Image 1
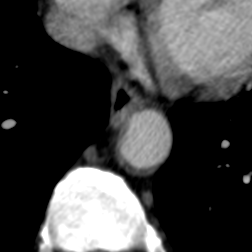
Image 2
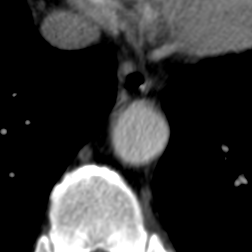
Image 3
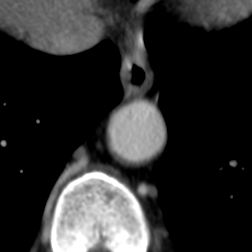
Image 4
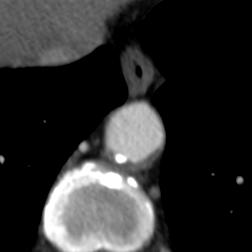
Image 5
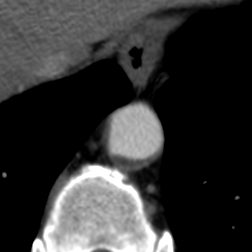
Consecutive axial CT angiogram images running from head to feet.
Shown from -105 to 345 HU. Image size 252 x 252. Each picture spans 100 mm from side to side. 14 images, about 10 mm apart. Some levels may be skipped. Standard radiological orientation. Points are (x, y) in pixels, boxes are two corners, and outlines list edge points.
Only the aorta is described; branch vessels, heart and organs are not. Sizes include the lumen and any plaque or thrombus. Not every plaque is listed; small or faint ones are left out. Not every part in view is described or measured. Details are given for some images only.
Image 5. Descending aorta (101, 105)-(160, 166): not aneurysmal, dissected or narrowed, measuring 25 by 24 mm. Patent lumen: (135, 132). Non-calcified wall material: (106, 144), on the right posterior side.
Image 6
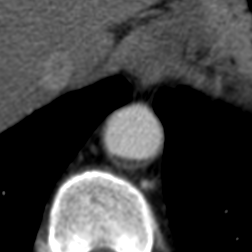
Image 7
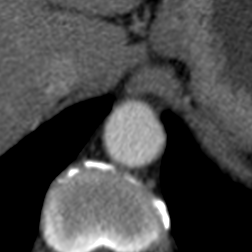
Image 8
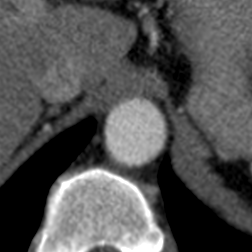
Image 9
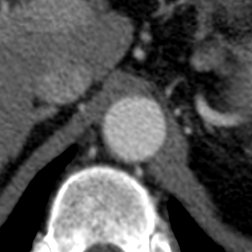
Image 9. Aorta (102, 98)-(164, 163): no aneurysm, dissection or stenosis, about 26 mm across.
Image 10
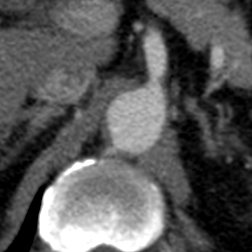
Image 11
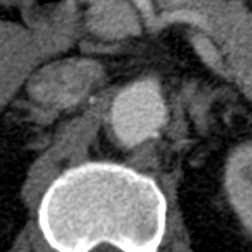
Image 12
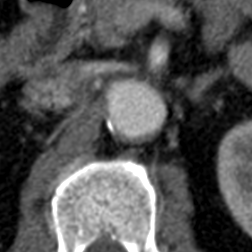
Image 11. Aorta (106, 85)-(164, 146): no aneurysm, dissection or stenosis, diameter about 24 mm. Non-calcified wall material: (110, 130), on the right posterior side.
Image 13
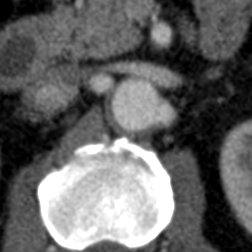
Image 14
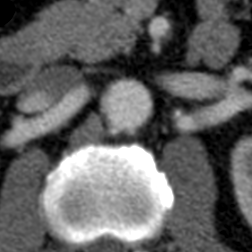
Image 14. Abdominal aorta (102, 80)-(154, 131): not aneurysmal, dissected or narrowed, diameter about 21 mm. Patent lumen: (128, 104). Non-calcified wall material: (147, 120), along the left posterior wall.
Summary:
No aneurysm, dissection or stenosis on these images. Atherosclerosis, with calcified and non-calcified wall material.